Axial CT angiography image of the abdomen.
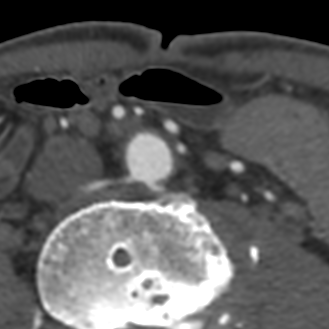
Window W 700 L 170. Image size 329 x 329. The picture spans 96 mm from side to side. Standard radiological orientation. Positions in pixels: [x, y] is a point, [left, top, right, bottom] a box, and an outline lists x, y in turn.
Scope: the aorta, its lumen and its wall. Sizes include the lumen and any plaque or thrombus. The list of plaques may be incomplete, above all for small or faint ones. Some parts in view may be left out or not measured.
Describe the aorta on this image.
Abdominal aorta outline [138, 133, 156, 135, 171, 152, 171, 170, 156, 183, 135, 180, 126, 164, 126, 147]: single lumen, without aneurysm or stenosis, measuring 15 by 13 mm.